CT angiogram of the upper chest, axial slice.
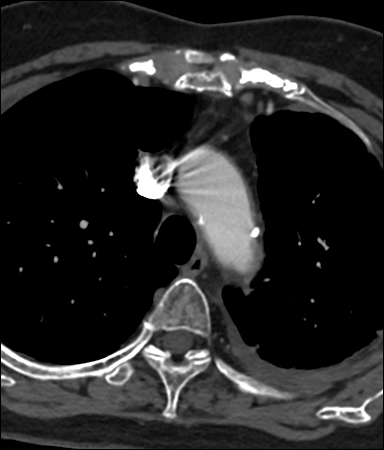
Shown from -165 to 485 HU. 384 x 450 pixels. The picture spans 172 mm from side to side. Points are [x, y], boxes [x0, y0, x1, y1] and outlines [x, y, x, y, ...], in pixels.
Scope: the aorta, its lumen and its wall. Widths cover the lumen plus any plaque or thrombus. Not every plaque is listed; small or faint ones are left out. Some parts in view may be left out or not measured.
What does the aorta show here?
Aortic arch [176, 149, 264, 282]: single lumen, without aneurysm or stenosis, seen along its length, about 27 mm in width. Contrast-filled lumen: about 280 HU. Non-calcified plaque or thrombus: [230, 275]. Calcified plaque: [201, 221]; [255, 232].